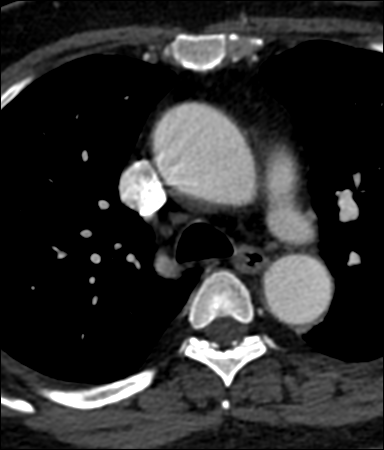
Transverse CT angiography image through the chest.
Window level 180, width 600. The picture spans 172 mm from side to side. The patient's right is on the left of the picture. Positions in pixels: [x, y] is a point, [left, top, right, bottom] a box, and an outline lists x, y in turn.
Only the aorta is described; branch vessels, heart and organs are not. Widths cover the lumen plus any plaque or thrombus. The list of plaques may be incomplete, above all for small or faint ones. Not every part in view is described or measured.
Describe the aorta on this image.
Ascending aorta: outline [183, 104, 206, 105, 218, 111, 242, 135, 254, 168, 254, 194, 245, 203, 222, 203, 186, 194, 170, 185, 158, 170, 153, 134, 162, 117, 169, 110]
- finding: slightly wide (borderline), with no dissection or stenosis
- size: short axis about 38 mm (oblique cut)
Descending aorta: outline [288, 255, 306, 255, 314, 258, 329, 276, 330, 298, 326, 308, 314, 320, 306, 323, 288, 323, 281, 320, 270, 309, 264, 291, 266, 271, 277, 260]
- finding: mildly dilated
- size: about 31 mm across
- patent lumen: about 280 HU